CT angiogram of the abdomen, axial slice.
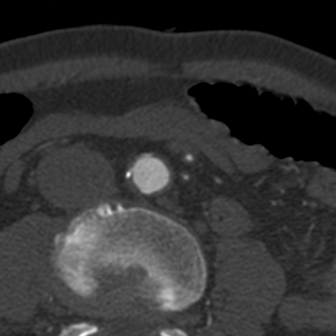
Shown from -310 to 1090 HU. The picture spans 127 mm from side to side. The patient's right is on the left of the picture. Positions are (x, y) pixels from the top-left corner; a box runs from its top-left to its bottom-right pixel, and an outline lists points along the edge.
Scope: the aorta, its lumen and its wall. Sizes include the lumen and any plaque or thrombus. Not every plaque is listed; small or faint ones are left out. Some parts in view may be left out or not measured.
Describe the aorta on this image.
Abdominal aorta outline (144, 156) (158, 159) (168, 171) (168, 181) (151, 192) (144, 192) (130, 176) (130, 168): no aneurysm, dissection or stenosis, measuring 15 by 13 mm.